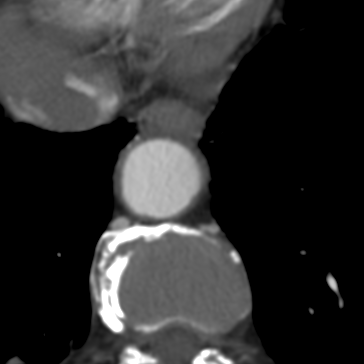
CT angiography of the aorta, axial slice.
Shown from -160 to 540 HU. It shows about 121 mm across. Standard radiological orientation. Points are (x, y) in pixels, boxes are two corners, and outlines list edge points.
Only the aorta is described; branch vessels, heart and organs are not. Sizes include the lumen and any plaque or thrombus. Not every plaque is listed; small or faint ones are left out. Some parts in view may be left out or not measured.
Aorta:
Aorta (114, 137)-(207, 218): not aneurysmal, dissected or narrowed, about 29 mm across. Patent lumen: outline (152, 139) (169, 139) (185, 147) (199, 171) (197, 192) (177, 214) (165, 218) (134, 212) (122, 196) (122, 167) (128, 153) (136, 145), near 340 HU. Non-calcified wall material: outline (193, 150) (205, 163) (207, 184) (201, 200) (185, 212) (184, 208) (200, 188) (200, 171), on the left side.
Conclusion:
No aneurysm, dissection or stenosis here. Non-calcified plaque or thrombus.